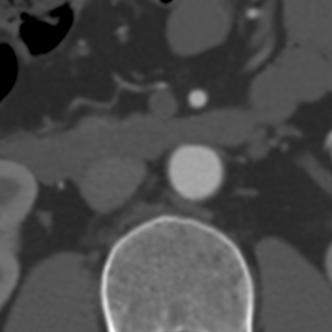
CT angiography of the abdomen, axial slice.
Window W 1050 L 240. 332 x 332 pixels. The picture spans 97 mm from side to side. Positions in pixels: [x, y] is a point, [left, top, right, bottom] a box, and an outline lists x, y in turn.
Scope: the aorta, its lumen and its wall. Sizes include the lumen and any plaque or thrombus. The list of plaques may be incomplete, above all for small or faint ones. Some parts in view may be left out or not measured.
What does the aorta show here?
Abdominal aorta: [169, 146, 221, 197]
- finding: not aneurysmal, dissected or narrowed
- size: 16 x 15 mm
- lumen: near 390 HU